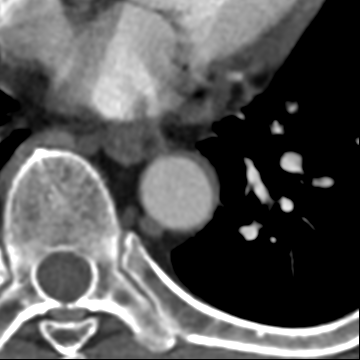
Axial CT angiogram image of the chest.
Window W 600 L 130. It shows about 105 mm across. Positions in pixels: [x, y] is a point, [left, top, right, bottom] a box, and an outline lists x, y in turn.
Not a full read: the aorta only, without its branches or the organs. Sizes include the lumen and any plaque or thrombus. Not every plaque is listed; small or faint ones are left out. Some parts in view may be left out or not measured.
Findings:
Descending thoracic aorta [146, 160, 209, 225]: single lumen, without aneurysm or stenosis, measuring 20 by 18 mm.
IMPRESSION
No aneurysm, dissection or stenosis here.